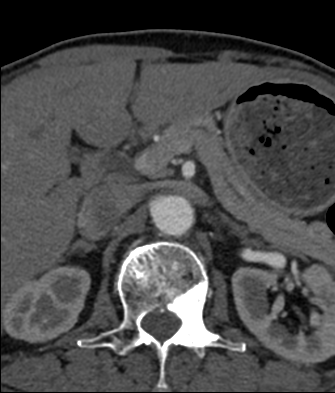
Transverse CT angiography image through the abdomen.
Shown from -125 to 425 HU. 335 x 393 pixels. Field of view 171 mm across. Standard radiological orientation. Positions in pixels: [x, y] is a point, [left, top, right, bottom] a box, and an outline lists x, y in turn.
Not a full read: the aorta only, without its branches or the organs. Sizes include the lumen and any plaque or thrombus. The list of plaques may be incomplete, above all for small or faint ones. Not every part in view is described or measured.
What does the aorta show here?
Abdominal aorta outline [169, 197, 184, 199, 192, 210, 192, 221, 180, 233, 165, 232, 156, 224, 153, 216, 153, 210, 157, 203, 162, 198]: no aneurysm, dissection or stenosis, measuring 20 by 19 mm.